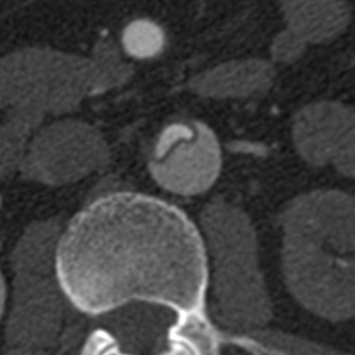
CT angiogram of the abdomen, axial slice.
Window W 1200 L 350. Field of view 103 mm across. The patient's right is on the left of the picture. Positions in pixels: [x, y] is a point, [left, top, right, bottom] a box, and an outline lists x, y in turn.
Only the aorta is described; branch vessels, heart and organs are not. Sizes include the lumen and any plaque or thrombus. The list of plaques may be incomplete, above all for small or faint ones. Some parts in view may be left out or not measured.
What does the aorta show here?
Abdominal aorta outline [171, 123, 203, 123, 215, 135, 220, 168, 206, 189, 180, 194, 152, 177, 154, 142]: dissected, with a true and a false lumen, about 21 mm across. True lumen: [173, 133], on the right anterior side. False lumen: [192, 167], about 260 HU.